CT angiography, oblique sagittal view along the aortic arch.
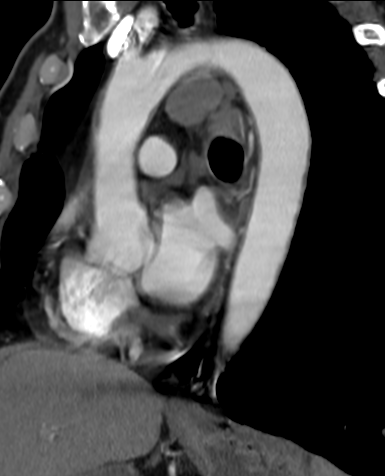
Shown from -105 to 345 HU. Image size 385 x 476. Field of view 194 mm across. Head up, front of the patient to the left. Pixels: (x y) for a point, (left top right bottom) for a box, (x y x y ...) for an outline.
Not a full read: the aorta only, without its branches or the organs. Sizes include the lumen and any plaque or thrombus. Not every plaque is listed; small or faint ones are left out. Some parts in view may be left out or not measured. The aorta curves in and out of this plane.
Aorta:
Aorta from the ascending part to the descending thoracic part outline (222 40 260 47 293 78 310 152 305 188 265 309 236 341 235 352 225 326 260 166 259 132 241 87 228 71 193 68 180 75 136 140 134 188 99 185 94 162 93 112 123 52 139 45 146 54): no aneurysm, dissection or stenosis, greatest width here about 27 mm. Non-calcified plaque or thrombus: (97 118); (211 69).
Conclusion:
No aneurysm, dissection or stenosis here. Atherosclerosis, with non-calcified plaque or thrombus.